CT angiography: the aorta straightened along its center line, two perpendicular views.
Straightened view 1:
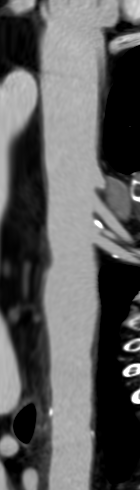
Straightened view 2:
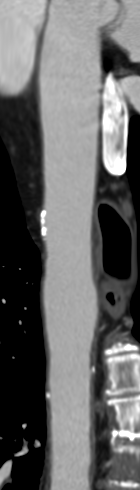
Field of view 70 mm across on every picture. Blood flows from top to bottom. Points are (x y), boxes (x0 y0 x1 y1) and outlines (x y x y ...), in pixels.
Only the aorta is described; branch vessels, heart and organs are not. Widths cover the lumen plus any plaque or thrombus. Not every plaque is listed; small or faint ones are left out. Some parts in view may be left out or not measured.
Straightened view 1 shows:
[{"segment": "aorta from the ascending part to the descending thoracic part", "location": "outline (43 0 100 0 112 20 105 29 107 55 100 81 99 153 106 180 97 215 104 245 99 251 102 308 93 347 91 489 45 489 49 401 39 311 45 247 36 89 41 32 36 9)", "finding": "no aneurysm, dissection or stenosis", "size": "up to about 34 mm wide on this picture"}]
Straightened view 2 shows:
[{"segment": "aorta from the ascending part to the descending thoracic part", "location": "outline (45 0 100 0 108 17 102 40 104 101 93 225 94 270 101 310 92 358 92 489 47 487 50 464 45 400 47 349 40 304 45 253 39 216 41 142 35 85 42 23 40 7)", "finding": "no aneurysm, dissection or stenosis", "size": "up to about 34 mm wide on this picture", "calcified plaque": "(42 230)"}]
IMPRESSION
No aneurysm, dissection or stenosis here. Atherosclerosis, with aortic wall calcification.